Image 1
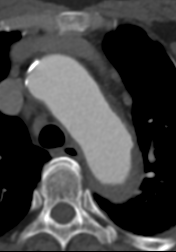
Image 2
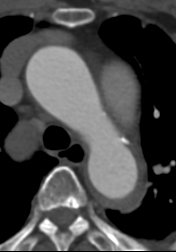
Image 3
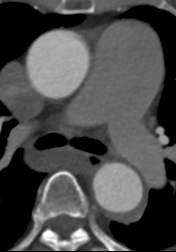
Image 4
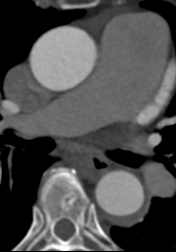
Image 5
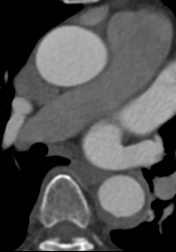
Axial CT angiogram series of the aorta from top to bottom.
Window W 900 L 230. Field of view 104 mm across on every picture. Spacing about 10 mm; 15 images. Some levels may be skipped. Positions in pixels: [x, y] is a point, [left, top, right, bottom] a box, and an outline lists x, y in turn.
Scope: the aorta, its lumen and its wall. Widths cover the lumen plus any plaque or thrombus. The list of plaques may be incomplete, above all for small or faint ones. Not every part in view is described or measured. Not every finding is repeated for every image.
Image 1. Aortic arch outline [37, 51, 65, 55, 80, 64, 93, 79, 110, 109, 130, 130, 140, 159, 140, 172, 136, 189, 129, 196, 120, 199, 110, 198, 104, 193, 97, 191, 89, 183, 83, 170, 84, 152, 78, 142, 71, 136, 49, 107, 25, 85, 27, 70, 33, 63, 34, 55]: no aneurysm, dissection or stenosis, cut lengthwise, about 34 mm wide. Non-calcified wall material: [120, 190]. Wall calcification: [31, 67].
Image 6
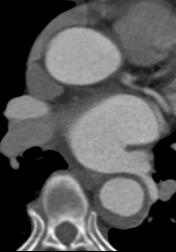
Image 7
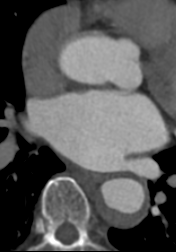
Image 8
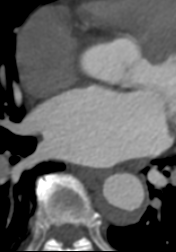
Image 7. Proximal ascending aorta [59, 33, 141, 88]: single lumen, without aneurysm or stenosis, short axis about 31 mm (oblique cut). Descending thoracic aorta [97, 179, 147, 226]: single lumen, without aneurysm or stenosis, about 30 mm across. Contrast-filled lumen: [124, 195], on the anterior side. Non-calcified wall material: [115, 217], along the posterior wall.
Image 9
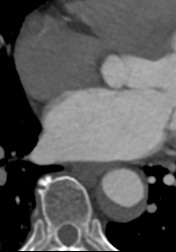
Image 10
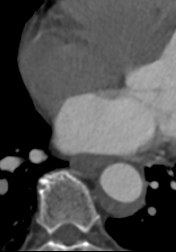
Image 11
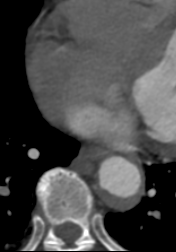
Image 10. Descending thoracic aorta [98, 163, 144, 215]: single lumen, without aneurysm or stenosis, diameter about 30 mm. Contrast-filled lumen: [122, 182], along the anterior wall. Non-calcified wall material: [119, 208], along the posterior wall.
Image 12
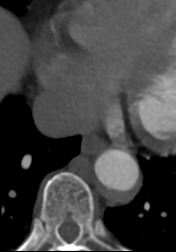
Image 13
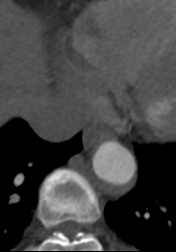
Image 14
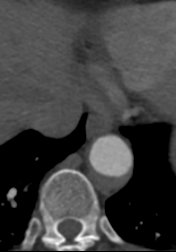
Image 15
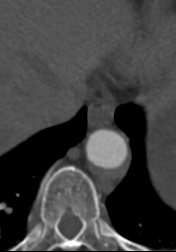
Image 13. Descending thoracic aorta [90, 141, 137, 193]: single lumen, without aneurysm or stenosis, about 29 mm across. Contrast-filled lumen: [113, 163]. Non-calcified wall material: [112, 187], along the posterior wall.
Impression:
Mild dilatation of the aortic arch and descending thoracic aorta, seen from images 2 to 11. Borderline calibre of the ascending aorta, seen from images 3 to 5. No dissection or stenosis on these images. Atherosclerosis, with calcified and non-calcified wall material.